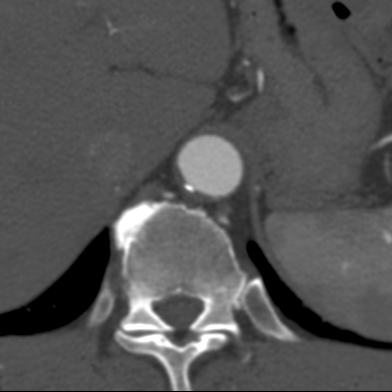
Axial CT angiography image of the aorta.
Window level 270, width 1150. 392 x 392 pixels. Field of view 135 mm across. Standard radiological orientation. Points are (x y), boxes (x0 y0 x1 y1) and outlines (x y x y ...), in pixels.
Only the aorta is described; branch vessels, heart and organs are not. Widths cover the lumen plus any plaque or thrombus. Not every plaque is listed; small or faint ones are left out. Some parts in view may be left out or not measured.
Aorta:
Aorta outline (200 135 222 137 238 151 242 161 238 184 228 194 211 200 190 196 179 185 175 173 182 147): single lumen, without aneurysm or stenosis, diameter about 23 mm. Calcified plaque: (189 187), along the right posterior wall.
Impression:
No aneurysm, dissection or stenosis here. Atherosclerosis, with calcified plaque.